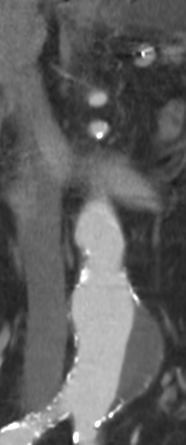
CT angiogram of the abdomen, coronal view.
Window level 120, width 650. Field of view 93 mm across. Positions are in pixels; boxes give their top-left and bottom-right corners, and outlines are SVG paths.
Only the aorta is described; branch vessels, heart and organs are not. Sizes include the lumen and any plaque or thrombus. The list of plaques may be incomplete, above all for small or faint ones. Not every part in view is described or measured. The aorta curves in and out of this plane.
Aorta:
Abdominal aorta outline M94 199H106L114 216L117 217L123 238V251L93 256L87 261H78L81 247L78 246L75 238L77 222L84 211L82 207Z: no dissection or stenosis seen; the true width is hard to judge on this cut, only partly in this plane.
Abdominal aorta outline M116 252H122L120 266L133 295L148 316L155 317V329L160 332L156 336L162 345L160 369L144 393L109 416L28 415L54 403L52 395L74 366L70 361L77 342L70 337L73 320L65 312L75 290L78 262Z: aneurysm, greatest width here about 42 mm. Patent lumen: (x=103, y=311). Non-calcified wall material: outline M135 305L142 307L147 311L149 317H154L156 320L154 324L155 329L160 332L156 336L162 345L159 354L162 363L152 377V381L146 386L144 393L120 406L123 398L117 396L116 393L125 349L133 325Z. Calcified plaque: (x=83, y=278).
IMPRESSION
Aneurysm of the abdominal aorta. Calcified and non-calcified wall material.